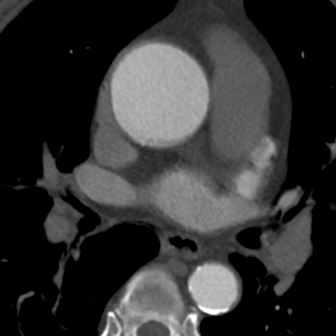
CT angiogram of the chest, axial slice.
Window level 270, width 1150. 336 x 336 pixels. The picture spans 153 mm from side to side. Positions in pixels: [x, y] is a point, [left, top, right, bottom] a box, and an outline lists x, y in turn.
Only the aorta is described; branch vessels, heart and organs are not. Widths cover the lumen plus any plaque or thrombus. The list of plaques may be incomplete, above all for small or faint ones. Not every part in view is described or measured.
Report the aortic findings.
Proximal ascending aorta: [110, 43, 208, 146]
- finding: aneurysmal
- size: diameter about 46 mm
Descending aorta: [187, 263, 237, 308]
- finding: single lumen, without aneurysm or stenosis
- size: 24 x 21 mm